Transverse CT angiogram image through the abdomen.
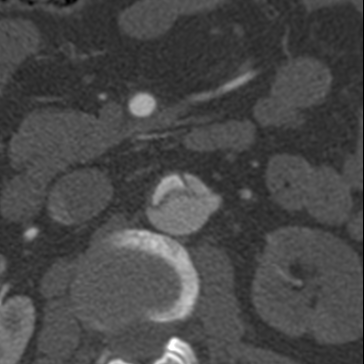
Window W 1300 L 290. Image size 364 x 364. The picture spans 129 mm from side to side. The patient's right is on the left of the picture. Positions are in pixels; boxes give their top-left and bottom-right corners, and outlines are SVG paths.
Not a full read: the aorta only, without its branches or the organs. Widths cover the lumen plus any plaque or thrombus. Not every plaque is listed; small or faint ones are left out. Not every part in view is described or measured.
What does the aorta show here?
Abdominal aorta outline M171 173H189L197 177L207 193V219L195 231L183 235L159 229L147 215L151 194L159 181Z: dissected, with a true and a false lumen, 23 x 22 mm. True lumen: outline M171 173L180 176L184 189L167 193L158 205H154L151 195L155 187Z, on the right anterior side. False lumen: outline M190 175L201 181L207 193V219L195 231L183 235L159 229L149 219L147 209H157L171 194L183 192Z, near 270 HU.